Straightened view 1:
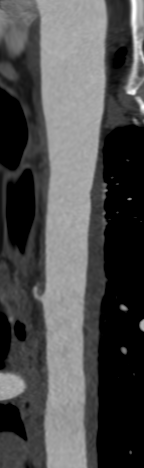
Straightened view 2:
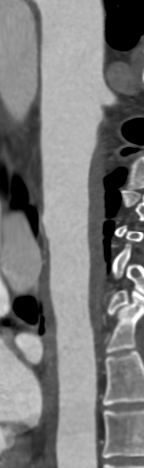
CT angiogram: the aorta straightened along its center line, two perpendicular views.
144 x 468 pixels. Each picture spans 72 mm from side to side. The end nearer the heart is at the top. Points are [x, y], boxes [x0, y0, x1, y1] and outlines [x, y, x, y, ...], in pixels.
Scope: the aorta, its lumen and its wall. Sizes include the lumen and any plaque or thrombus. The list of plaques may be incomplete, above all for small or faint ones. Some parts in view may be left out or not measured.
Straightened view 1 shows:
Aorta from the ascending part to the arch outline [34, 0, 105, 2, 106, 87, 99, 126, 104, 155, 100, 237, 77, 237, 47, 229, 42, 232, 45, 215, 40, 196, 44, 178, 39, 135, 44, 114, 40, 17, 36, 15]: no aneurysm, dissection or stenosis, greatest width here about 33 mm. Non-calcified wall material: [44, 156]; [96, 219].
Descending thoracic aorta outline [45, 230, 77, 238, 103, 237, 104, 241, 100, 246, 104, 294, 96, 309, 96, 467, 44, 466, 45, 431, 40, 418, 46, 406, 40, 400, 46, 393, 48, 373, 46, 323, 37, 285, 41, 283, 38, 250]: non-enhancing thickening of the wall, up to about 30 mm wide on this picture. Lumen: outline [47, 230, 88, 240, 82, 323, 84, 341, 82, 368, 85, 378, 83, 407, 87, 467, 47, 467, 46, 463, 44, 420, 48, 370, 46, 323, 41, 299, 46, 283, 45, 231], near 420 HU. Wall thickening: outline [41, 247, 44, 248, 45, 283, 40, 296, 38, 285, 41, 283, 39, 258]; outline [89, 237, 103, 241, 100, 248, 104, 286, 96, 309, 99, 313, 95, 363, 96, 467, 87, 466, 84, 407, 83, 323].
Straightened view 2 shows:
Aorta from the ascending part to the arch outline [33, 0, 101, 2, 103, 78, 115, 97, 103, 113, 103, 144, 106, 148, 102, 155, 104, 218, 99, 230, 101, 237, 55, 234, 48, 229, 47, 232, 41, 231, 41, 209, 44, 208, 40, 145, 42, 22]: single lumen, without aneurysm or stenosis, up to about 33 mm wide on this picture. Non-calcified wall material: [95, 192].
Descending thoracic aorta outline [48, 230, 55, 235, 101, 238, 101, 343, 96, 353, 99, 390, 94, 408, 94, 414, 98, 415, 94, 417, 98, 467, 44, 465, 45, 421, 51, 407, 46, 400, 46, 381, 42, 377, 47, 365, 40, 231, 47, 233]: non-enhancing wall thickening beside the lumen, greatest width here about 30 mm. Lumen: [74, 349]. Wall thickening: [52, 390]; [95, 274].
Impression:
Non-enhancing wall thickening of the descending thoracic aorta. Non-calcified plaque or thrombus.